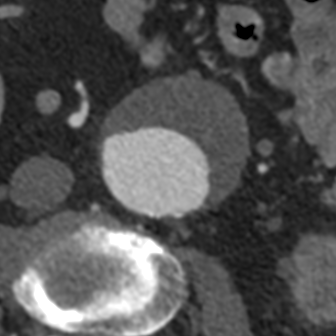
Transverse CT angiogram image through the abdomen.
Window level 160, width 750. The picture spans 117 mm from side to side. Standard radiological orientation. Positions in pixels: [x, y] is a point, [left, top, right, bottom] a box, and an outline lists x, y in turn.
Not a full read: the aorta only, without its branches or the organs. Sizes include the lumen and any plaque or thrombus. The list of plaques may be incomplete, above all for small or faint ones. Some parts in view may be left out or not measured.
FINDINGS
Abdominal aorta [103, 76, 248, 216]: aneurysmal, 53 x 47 mm. Contrast-filled lumen: [156, 171], along the right posterior wall, about 290 HU. Non-calcified plaque or thrombus: [199, 112], along the left anterior wall, about 30 HU.
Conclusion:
Aneurysm of the abdominal aorta. Non-calcified plaque or thrombus.